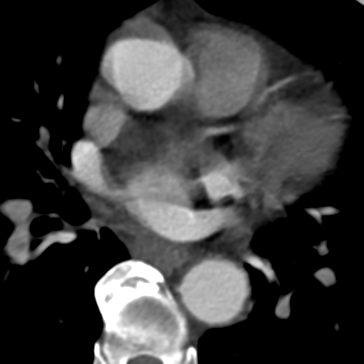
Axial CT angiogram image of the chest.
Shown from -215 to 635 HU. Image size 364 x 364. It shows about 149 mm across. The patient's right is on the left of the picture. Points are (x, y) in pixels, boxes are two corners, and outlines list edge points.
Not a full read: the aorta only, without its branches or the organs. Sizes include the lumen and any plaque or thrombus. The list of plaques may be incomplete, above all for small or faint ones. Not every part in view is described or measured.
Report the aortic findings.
[{"segment": "ascending aorta", "location": "outline (124, 39) (170, 42) (190, 63) (192, 76) (161, 106) (150, 110) (137, 108) (124, 98) (104, 73) (107, 51)", "finding": "no aneurysm, dissection or stenosis", "size": "about 29 mm wide, cut at a slant", "contrast-filled lumen": "near 410 HU"},
{"segment": "descending aorta", "location": "outline (204, 260) (224, 260) (244, 273) (246, 297) (241, 308) (229, 320) (219, 323) (201, 320) (188, 310) (181, 298) (184, 277)", "finding": "no aneurysm, dissection or stenosis", "size": "measuring 27 by 26 mm"}]